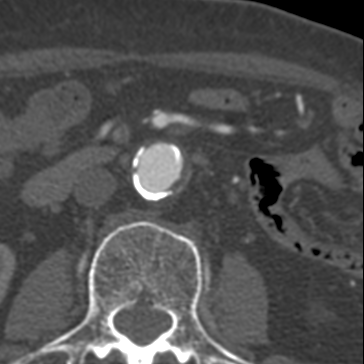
Transverse CT angiogram image through the abdomen.
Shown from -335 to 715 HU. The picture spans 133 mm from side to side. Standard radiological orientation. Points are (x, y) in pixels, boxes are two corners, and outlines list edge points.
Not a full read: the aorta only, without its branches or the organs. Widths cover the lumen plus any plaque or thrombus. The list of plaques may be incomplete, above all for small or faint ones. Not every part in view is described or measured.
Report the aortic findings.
Abdominal aorta (133, 143)-(189, 199): wall thickened by plaque or thrombus, with at most mild narrowing of the lumen, diameter about 22 mm. Contrast-filled lumen: outline (154, 143) (167, 143) (173, 152) (174, 162) (182, 163) (178, 179) (166, 190) (157, 192) (146, 188) (136, 171) (146, 148), taking 60% of the vessel's area. Non-calcified wall material: outline (185, 158) (189, 160) (189, 175) (185, 183) (174, 190) (172, 184) (181, 177), along the left wall, about 30 HU. Calcified plaque: (135, 162), along the right anterior wall; (147, 195), on the right posterior side; (177, 152), on the left anterior side.